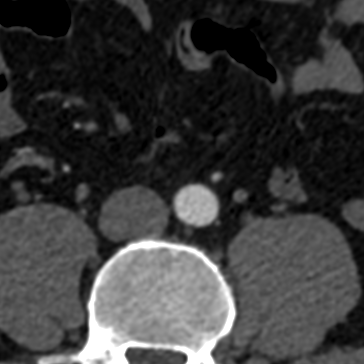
Axial CT angiography image of the abdomen.
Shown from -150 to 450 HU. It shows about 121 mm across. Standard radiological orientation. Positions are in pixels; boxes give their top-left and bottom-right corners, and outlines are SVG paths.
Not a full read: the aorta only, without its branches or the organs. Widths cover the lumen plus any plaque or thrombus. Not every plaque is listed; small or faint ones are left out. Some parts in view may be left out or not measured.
FINDINGS
Abdominal aorta x1=176 y1=187 x2=215 y2=222: unremarkable, 14 x 12 mm.
Conclusion:
Normal aorta here.